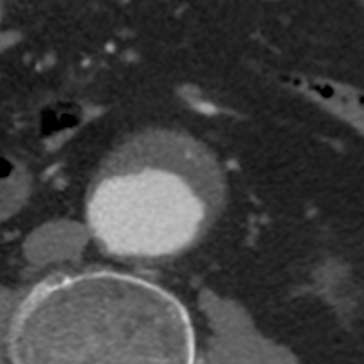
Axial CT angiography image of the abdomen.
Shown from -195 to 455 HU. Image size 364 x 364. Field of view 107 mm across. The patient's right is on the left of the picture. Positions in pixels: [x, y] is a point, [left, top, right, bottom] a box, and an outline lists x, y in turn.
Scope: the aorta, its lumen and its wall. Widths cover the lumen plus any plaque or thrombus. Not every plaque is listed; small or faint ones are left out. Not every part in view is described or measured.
Findings:
Abdominal aorta [89, 133, 223, 260]: aneurysmal dilatation, 41 x 34 mm. Patent lumen: outline [144, 169, 177, 176, 202, 206, 202, 216, 195, 222, 191, 238, 167, 253, 117, 253, 96, 234, 89, 218, 89, 204, 103, 181, 138, 176], on the right posterior side. Non-calcified wall material: outline [155, 133, 174, 135, 197, 146, 218, 167, 223, 181, 218, 211, 200, 233, 196, 232, 196, 222, 203, 216, 203, 206, 177, 175, 144, 168, 138, 175, 117, 175, 93, 187, 98, 170, 119, 149], along the left anterior wall, about 30 HU.
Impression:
Aneurysm of the abdominal aorta. Non-calcified plaque or thrombus.